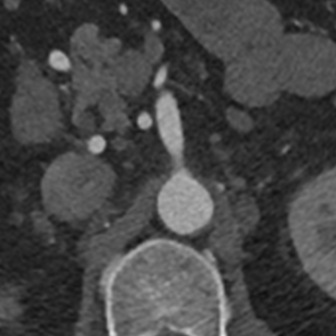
Transverse CT angiogram image through the aorta.
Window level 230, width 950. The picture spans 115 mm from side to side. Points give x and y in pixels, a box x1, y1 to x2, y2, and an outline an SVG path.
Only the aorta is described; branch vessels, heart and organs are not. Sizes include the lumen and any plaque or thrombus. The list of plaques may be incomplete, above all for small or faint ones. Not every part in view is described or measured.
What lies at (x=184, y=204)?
Lumen of the aorta.
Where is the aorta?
x1=158 y1=166 x2=212 y2=233.
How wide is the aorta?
23 x 18 mm.
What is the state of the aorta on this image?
Single lumen, without aneurysm or stenosis.
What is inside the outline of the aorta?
Lumen: near 330 HU.